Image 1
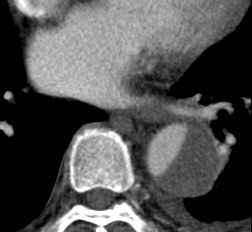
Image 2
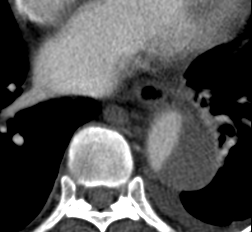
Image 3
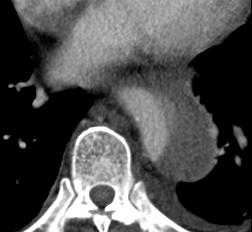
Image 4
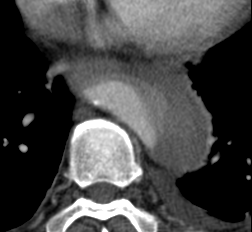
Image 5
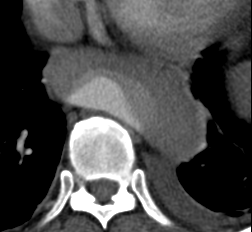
Consecutive axial CT angiogram images running from head to feet.
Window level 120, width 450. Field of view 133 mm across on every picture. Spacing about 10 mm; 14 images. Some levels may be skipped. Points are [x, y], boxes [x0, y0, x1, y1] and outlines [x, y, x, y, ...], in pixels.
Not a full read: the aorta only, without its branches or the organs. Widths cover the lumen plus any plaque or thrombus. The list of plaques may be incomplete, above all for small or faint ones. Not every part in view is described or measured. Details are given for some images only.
Image 1. Descending aorta [149, 126, 219, 196]: dissection, about 38 mm across. True lumen: [164, 147], along the right anterior wall. False lumen: [196, 169], on the left posterior side, about 30 HU. Non-calcified wall material: [158, 177], on the right posterior side; [183, 143], on the anterior side.
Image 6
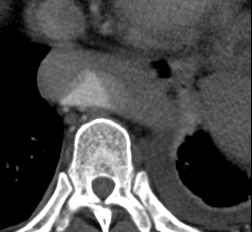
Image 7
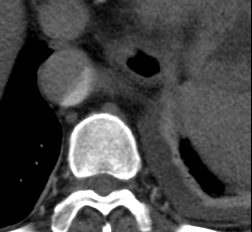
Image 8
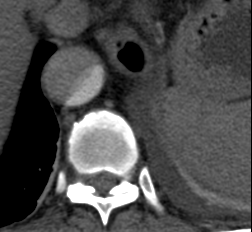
Image 8. Descending aorta [44, 47, 102, 105]: dissection, diameter about 31 mm. True lumen: [88, 84], on the left posterior side. False lumen: [64, 69], on the right anterior side, about 70 HU.
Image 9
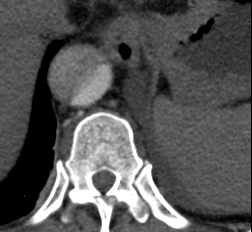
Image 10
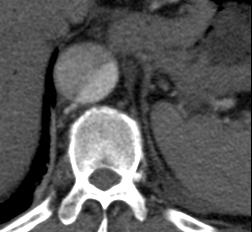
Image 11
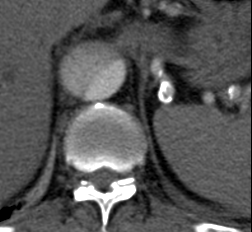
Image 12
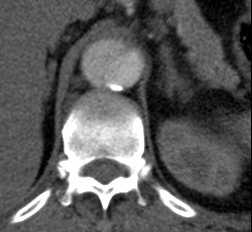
Image 12. Aorta [84, 34, 141, 92]: dissection, with two lumens, about 31 mm across. True lumen: [130, 65], on the left posterior side. False lumen: [102, 56], along the right anterior wall, about 140 HU.
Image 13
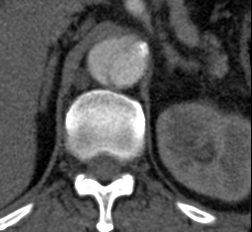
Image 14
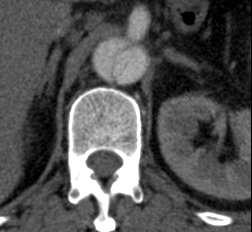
Image 13. Aorta [89, 38, 148, 84]: dissected, with a true and a false lumen, measuring 32 by 25 mm. True lumen: [123, 72], on the left posterior side. False lumen: [98, 65], along the right wall, near 160 HU. Calcified plaque: [142, 46], along the left anterior wall.
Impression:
Dissection of the descending aorta, seen from images 1 to 14, widest on image 1 (short axis about 37 mm). Aortic wall calcification.